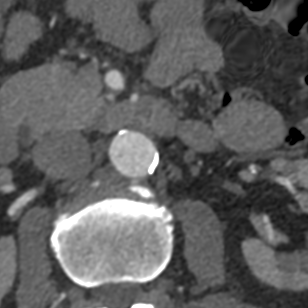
Axial CT angiography image of the abdomen.
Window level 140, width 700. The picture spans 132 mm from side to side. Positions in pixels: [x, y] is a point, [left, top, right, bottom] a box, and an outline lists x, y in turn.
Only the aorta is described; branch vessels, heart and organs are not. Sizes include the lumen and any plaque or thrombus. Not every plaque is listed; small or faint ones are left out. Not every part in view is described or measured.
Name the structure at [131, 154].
Contrast-filled lumen of the abdominal aorta.
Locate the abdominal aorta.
[109, 128, 158, 178].
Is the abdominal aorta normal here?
Single lumen, without aneurysm or stenosis.
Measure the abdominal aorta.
Measuring 23 by 19 mm.
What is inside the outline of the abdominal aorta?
Contrast-filled lumen: about 270 HU. Calcified plaque: [121, 132], along the right anterior wall; [151, 169], along the left wall.